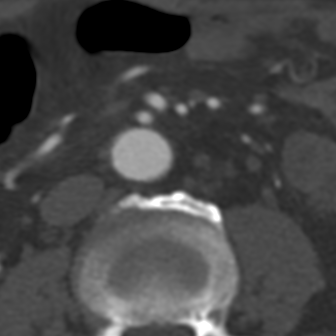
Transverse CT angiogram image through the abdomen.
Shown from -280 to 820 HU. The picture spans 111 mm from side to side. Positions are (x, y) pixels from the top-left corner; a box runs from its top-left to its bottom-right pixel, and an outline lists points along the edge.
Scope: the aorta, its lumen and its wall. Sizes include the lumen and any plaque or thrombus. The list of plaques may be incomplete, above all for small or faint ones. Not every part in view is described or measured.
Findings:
Abdominal aorta outline (130, 130) (158, 132) (169, 143) (171, 165) (162, 176) (138, 180) (126, 176) (113, 165) (113, 147): not aneurysmal, dissected or narrowed, 20 x 17 mm.
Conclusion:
No aneurysm, dissection or stenosis here.